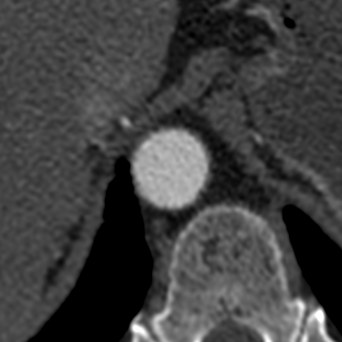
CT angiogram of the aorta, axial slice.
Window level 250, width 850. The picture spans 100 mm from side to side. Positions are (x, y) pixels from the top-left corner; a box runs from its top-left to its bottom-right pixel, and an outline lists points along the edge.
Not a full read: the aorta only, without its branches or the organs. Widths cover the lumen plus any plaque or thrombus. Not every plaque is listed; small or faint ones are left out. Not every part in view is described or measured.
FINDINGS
Aorta outline (162, 132) (186, 132) (204, 153) (202, 186) (178, 207) (158, 205) (143, 192) (136, 178) (136, 156) (141, 146): not aneurysmal, dissected or narrowed, about 21 mm across.
Conclusion:
No aneurysm, dissection or stenosis here.